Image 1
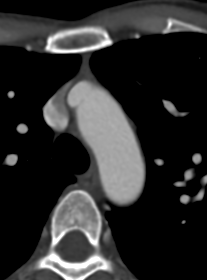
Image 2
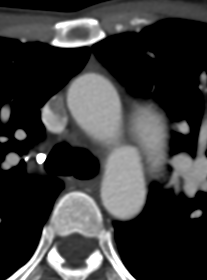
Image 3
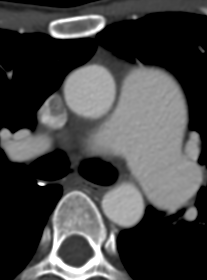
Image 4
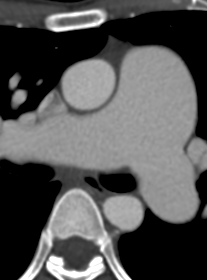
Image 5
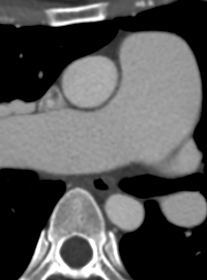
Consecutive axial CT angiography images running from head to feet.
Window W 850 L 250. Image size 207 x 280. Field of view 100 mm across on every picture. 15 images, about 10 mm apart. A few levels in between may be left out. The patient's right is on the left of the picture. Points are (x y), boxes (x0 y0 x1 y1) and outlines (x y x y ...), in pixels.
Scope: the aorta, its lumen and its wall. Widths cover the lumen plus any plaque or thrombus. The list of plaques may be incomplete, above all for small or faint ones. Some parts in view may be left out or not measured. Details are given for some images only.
Image 5. Ascending aorta outline (86 57 105 57 116 68 116 85 112 93 101 104 91 107 81 107 71 103 63 92 64 72 74 62): normal, 28 x 24 mm. Descending aorta outline (113 194 130 197 141 205 142 218 136 227 124 229 110 220 106 211 106 201): unremarkable, about 15 mm wide, cut at a slant.
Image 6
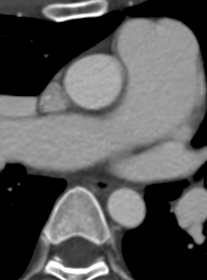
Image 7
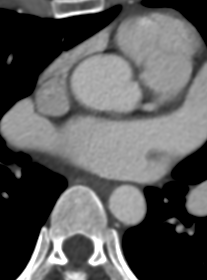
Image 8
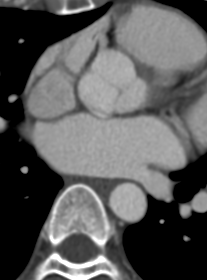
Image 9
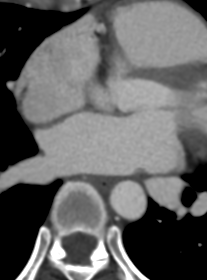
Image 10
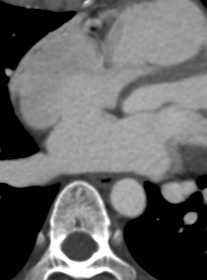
Image 6. Ascending aorta outline (89 55 113 57 123 68 122 86 116 97 110 103 98 108 86 108 75 103 68 96 64 86 68 68 74 62): unremarkable, about 28 mm across. Descending aorta outline (120 189 135 191 144 204 144 215 135 225 121 224 110 214 109 198): unremarkable, 19 x 17 mm.
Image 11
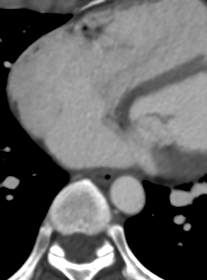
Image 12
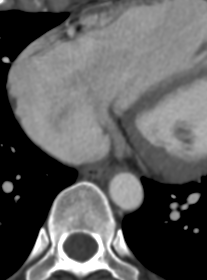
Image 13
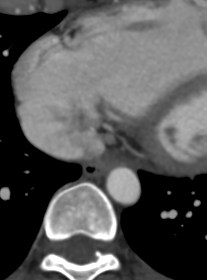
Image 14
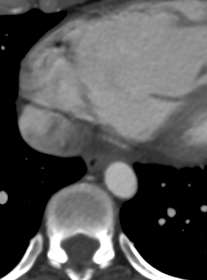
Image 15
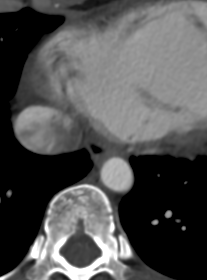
Image 12. Descending aorta outline (119 173 133 175 140 184 141 200 132 209 122 209 110 196 111 179): unremarkable, 18 x 15 mm.
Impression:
No aneurysm, dissection or stenosis on these images.